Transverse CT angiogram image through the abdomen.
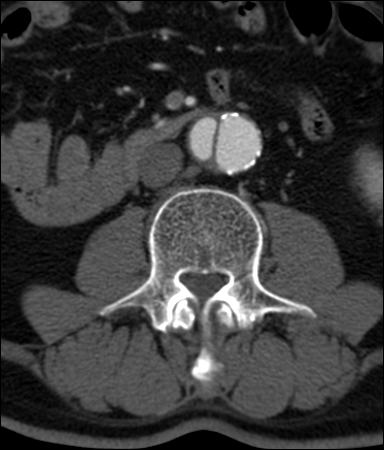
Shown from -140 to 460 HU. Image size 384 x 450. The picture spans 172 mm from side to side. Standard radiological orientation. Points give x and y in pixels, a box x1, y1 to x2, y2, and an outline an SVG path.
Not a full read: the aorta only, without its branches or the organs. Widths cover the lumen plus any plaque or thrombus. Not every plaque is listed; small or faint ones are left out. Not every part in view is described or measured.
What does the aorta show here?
[{"segment": "abdominal aorta", "location": "outline M216 108L237 111L258 130L260 155L245 170L227 174L212 173L202 168L192 156L189 147L192 126L203 114Z", "finding": "dissection, with two lumens", "size": "measuring 32 by 30 mm", "true lumen": "outline M240 117L255 128L260 151L254 155V159L239 168L222 170L216 161V144L221 121Z, on the left side, about 280 HU", "false lumen": "outline M206 117L215 120V132L212 135L209 158L201 159L191 148V130L197 122Z, on the right side, about 280 HU", "non-calcified wall material": "(x=209, y=165), on the right posterior side; (x=216, y=113), on the anterior side", "wall calcification": "(x=224, y=116), along the anterior wall; (x=252, y=162), along the left posterior wall; (x=258, y=153), on the left posterior side"}]